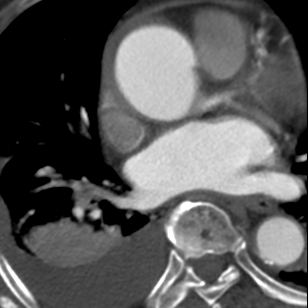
Transverse CT angiogram image through the chest.
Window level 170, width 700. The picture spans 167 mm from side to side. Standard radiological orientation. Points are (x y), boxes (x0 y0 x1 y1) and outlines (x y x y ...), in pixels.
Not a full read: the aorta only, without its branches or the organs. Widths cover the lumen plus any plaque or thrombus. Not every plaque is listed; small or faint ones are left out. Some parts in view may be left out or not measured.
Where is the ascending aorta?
(102 17 196 120).
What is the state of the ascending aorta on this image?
Aneurysmal.
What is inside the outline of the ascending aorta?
Contrast-filled lumen: (155 71), about 370 HU. Non-calcified plaque or thrombus: outline (142 17 161 18 172 26 153 24 135 29 121 41 116 52 114 74 118 88 126 100 142 113 140 116 126 110 111 94 102 71 102 58 111 34 129 20), on the right anterior side, about 50 HU.
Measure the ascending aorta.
About 50 mm wide, cut at a slant.
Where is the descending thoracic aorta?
(257 219 302 265).
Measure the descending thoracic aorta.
Measuring 26 by 25 mm.
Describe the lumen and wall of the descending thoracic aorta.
Contrast-filled lumen: about 340 HU.
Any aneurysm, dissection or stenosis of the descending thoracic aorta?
Not aneurysmal, dissected or narrowed.